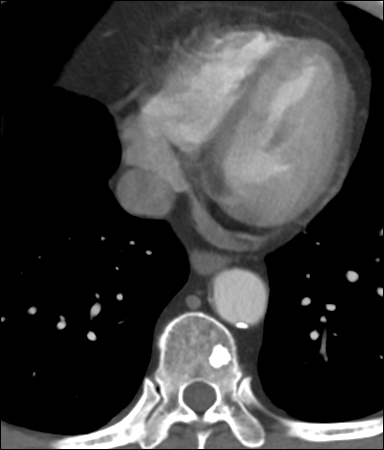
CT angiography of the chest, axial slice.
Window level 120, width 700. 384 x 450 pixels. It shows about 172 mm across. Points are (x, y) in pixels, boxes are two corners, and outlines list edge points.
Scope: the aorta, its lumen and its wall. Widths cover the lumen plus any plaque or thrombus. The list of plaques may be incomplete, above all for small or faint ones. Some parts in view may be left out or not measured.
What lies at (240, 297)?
Lumen of the descending thoracic aorta.
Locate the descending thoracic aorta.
(210, 272)-(263, 327).
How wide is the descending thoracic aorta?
Diameter about 25 mm.
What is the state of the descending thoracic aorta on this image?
Not aneurysmal, dissected or narrowed.
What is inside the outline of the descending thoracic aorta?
Lumen: about 260 HU. Wall calcification: (241, 325), on the posterior side.